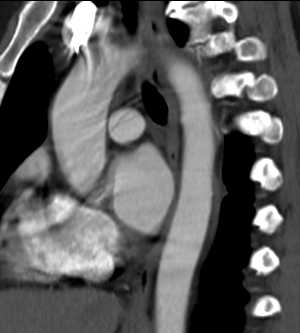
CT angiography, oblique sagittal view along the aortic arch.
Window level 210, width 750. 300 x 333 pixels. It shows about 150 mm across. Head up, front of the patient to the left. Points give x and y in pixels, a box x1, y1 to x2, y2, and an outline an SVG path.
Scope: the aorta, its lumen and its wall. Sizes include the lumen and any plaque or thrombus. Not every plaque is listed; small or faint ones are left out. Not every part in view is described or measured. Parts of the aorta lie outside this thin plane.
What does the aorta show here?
Aorta from the ascending part to the arch outline M99 34L107 35L109 43L120 50H135V59L120 78L108 103L98 154H58L52 129V108L56 95L80 58L88 51L87 45L102 39L97 36Z: single lumen, without aneurysm or stenosis, greatest width here about 26 mm.
Descending thoracic aorta outline M176 60L197 74L209 105L215 171L206 231L184 305L183 331L158 332L156 278L181 191L178 188L182 181L185 149L181 98L169 77V65Z: no aneurysm, dissection or stenosis, only partly in this plane.